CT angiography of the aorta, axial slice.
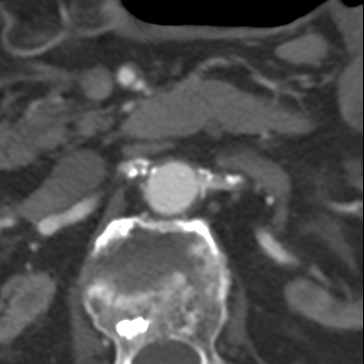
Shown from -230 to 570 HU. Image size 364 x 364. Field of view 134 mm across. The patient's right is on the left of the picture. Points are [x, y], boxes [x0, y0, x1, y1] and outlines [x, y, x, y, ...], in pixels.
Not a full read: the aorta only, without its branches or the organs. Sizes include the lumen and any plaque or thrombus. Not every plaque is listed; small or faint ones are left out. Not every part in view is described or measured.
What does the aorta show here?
Aorta [134, 161, 213, 213]: single lumen, without aneurysm or stenosis, short axis about 19 mm (oblique cut). Patent lumen: [173, 188], about 340 HU. Wall calcification: [134, 172], on the right anterior side; [153, 171], along the right anterior wall; [209, 177], along the left wall.